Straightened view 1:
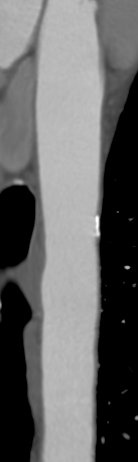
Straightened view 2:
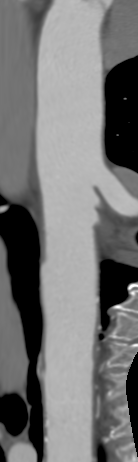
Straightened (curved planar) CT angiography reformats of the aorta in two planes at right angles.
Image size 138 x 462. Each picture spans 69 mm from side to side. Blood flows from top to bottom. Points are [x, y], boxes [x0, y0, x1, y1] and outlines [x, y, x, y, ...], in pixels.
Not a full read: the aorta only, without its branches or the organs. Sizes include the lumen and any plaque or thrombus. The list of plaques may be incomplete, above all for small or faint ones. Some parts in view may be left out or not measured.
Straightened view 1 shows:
Aorta from the ascending part to the descending thoracic part [36, 0, 102, 461]: no aneurysm, dissection or stenosis, greatest width here about 32 mm. Wall calcification: [96, 219].
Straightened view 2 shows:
Aorta from the ascending part to the descending thoracic part [36, 0, 112, 461]: no aneurysm, dissection or stenosis, up to about 32 mm wide on this picture.
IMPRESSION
No aneurysm, dissection or stenosis here. Atherosclerosis, with calcified plaque.